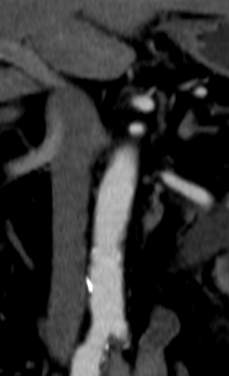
CT angiogram of the abdomen, coronal view.
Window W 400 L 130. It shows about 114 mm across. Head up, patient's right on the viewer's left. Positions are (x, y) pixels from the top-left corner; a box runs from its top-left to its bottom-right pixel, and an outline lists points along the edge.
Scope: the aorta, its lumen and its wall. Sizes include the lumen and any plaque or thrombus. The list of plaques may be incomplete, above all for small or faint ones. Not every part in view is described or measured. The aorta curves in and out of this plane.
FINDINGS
Abdominal aorta outline (117, 155) (129, 155) (133, 166) (132, 200) (125, 222) (128, 228) (124, 229) (124, 246) (121, 247) (124, 251) (121, 279) (128, 330) (124, 334) (112, 334) (105, 340) (86, 340) (94, 322) (89, 310) (88, 290) (88, 255) (94, 246) (94, 207): single lumen, without aneurysm or stenosis, up to about 18 mm wide on this picture. Non-calcified plaque or thrombus: (90, 260); (120, 245); (124, 315). Calcified plaque: (90, 286).
IMPRESSION
No aneurysm, dissection or stenosis here. Atherosclerosis, with calcified and non-calcified wall material.